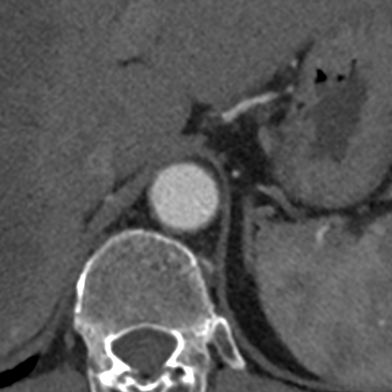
Axial CT angiography image of the aorta.
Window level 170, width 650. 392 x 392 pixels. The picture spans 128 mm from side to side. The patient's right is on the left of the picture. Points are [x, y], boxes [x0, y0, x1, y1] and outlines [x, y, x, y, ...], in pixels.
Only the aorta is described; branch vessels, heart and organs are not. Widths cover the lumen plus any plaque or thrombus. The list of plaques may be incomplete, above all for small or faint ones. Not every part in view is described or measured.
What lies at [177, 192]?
Patent lumen of the aorta.
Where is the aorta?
[152, 164, 217, 228].
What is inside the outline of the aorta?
Patent lumen: near 290 HU.
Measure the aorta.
22 x 21 mm.
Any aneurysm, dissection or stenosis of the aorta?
No aneurysm, dissection or stenosis.